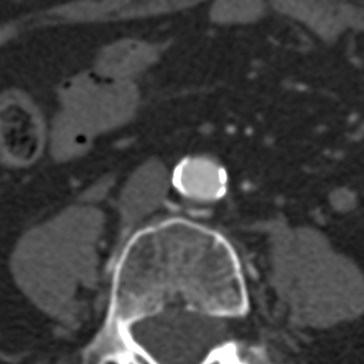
Axial CT angiography image of the abdomen.
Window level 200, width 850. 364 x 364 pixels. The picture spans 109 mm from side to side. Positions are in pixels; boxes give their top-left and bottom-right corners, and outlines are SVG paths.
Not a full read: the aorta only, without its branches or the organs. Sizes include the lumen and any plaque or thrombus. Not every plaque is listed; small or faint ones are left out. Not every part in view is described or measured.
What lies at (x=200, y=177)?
Contrast-filled lumen of the abdominal aorta.
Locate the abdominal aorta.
x1=173 y1=158 x2=225 y2=199.
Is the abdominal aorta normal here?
Not aneurysmal, dissected or narrowed.
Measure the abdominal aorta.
About 13 mm wide, cut at a slant.
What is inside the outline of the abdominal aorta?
Contrast-filled lumen: (x=200, y=177), near 350 HU. Calcified plaque: (x=176, y=181), on the right side; (x=222, y=176), along the left wall.